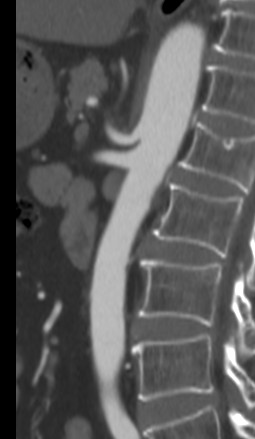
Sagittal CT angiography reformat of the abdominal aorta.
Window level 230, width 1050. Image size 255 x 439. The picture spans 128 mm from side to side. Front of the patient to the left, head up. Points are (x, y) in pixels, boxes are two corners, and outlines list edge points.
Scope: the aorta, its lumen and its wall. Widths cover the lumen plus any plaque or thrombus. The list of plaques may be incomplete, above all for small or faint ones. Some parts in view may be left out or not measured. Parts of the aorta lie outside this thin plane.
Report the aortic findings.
Aorta from the diaphragm to the abdominal part outline (185, 24) (203, 32) (193, 106) (175, 156) (130, 245) (123, 290) (125, 352) (113, 380) (114, 393) (103, 393) (89, 338) (93, 265) (128, 173) (120, 165) (120, 155) (138, 143) (129, 141) (128, 135) (143, 113) (155, 58) (171, 30): single lumen, without aneurysm or stenosis, greatest width here about 24 mm.